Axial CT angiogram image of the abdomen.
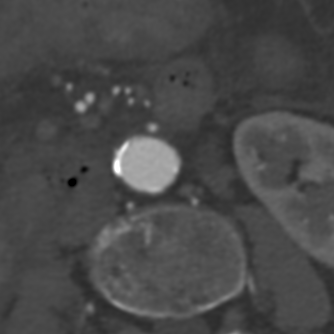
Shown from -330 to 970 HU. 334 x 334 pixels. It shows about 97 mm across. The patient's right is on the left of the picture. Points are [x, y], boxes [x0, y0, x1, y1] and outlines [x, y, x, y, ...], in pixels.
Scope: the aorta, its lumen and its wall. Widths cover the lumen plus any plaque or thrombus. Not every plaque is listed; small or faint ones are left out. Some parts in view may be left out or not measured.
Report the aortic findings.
Abdominal aorta outline [133, 135, 159, 139, 180, 160, 180, 173, 159, 194, 136, 189, 115, 173, 115, 151]: not aneurysmal, dissected or narrowed, measuring 20 by 16 mm. Contrast-filled lumen: outline [145, 137, 164, 142, 176, 154, 178, 163, 171, 182, 136, 189, 126, 181, 124, 161, 131, 147]. Wall calcification: [117, 167], along the right wall.